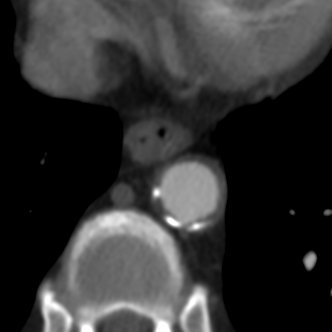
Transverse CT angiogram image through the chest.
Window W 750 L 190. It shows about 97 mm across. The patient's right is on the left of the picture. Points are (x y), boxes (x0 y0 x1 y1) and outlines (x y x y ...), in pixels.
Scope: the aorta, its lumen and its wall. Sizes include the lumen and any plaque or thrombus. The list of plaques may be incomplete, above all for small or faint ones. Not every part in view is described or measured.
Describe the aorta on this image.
Descending aorta (153 158 225 228): not aneurysmal, dissected or narrowed, diameter about 21 mm. Patent lumen: (190 190). Non-calcified plaque or thrombus: outline (214 168 225 181 225 205 211 221 208 216 219 198), on the left side. Wall calcification: (156 192), along the right wall; (171 221), along the right posterior wall; (196 226), on the posterior side.